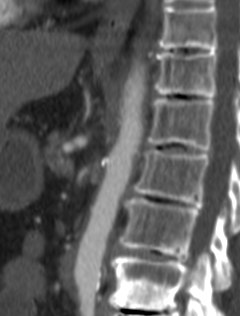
CT angiogram of the abdomen, sagittal view.
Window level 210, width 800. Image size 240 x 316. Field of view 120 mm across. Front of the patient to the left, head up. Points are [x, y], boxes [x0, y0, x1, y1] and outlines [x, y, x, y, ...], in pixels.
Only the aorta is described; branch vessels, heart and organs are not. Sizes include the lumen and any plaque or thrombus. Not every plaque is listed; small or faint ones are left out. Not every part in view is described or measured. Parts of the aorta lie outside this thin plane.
Findings:
Abdominal aorta outline [133, 77, 140, 77, 141, 85, 147, 90, 147, 101, 143, 104, 148, 116, 139, 117, 139, 141, 104, 240, 97, 291, 93, 299, 81, 299, 75, 278, 79, 248, 107, 174, 106, 160, 120, 140, 126, 88]: single lumen, without aneurysm or stenosis, only partly in this plane. Non-calcified wall material: outline [143, 89, 147, 90, 146, 100, 143, 102, 148, 112, 147, 116, 140, 115], about 120 HU. Wall calcification: [97, 284].
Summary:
No aneurysm, dissection or stenosis here. Atherosclerosis, with calcified plaque and non-calcified plaque or thrombus.